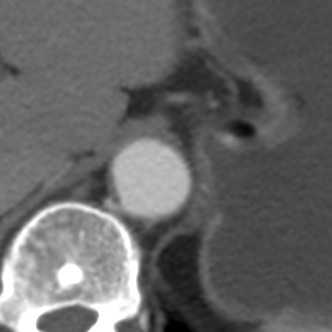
Axial CT angiography image of the aorta.
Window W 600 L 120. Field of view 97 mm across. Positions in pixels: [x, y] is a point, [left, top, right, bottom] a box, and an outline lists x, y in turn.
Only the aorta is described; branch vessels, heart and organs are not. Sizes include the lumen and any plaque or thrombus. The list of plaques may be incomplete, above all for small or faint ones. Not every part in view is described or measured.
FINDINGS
Aorta [114, 141, 186, 214]: single lumen, without aneurysm or stenosis, about 22 mm across.
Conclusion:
No aneurysm, dissection or stenosis here.